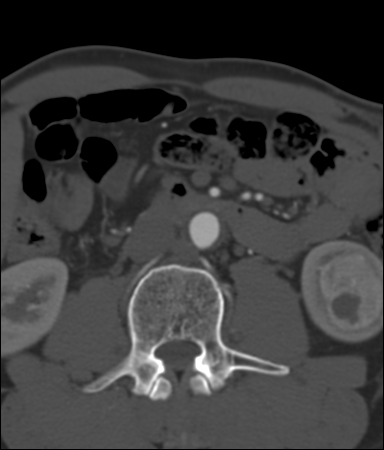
Transverse CT angiography image through the abdomen.
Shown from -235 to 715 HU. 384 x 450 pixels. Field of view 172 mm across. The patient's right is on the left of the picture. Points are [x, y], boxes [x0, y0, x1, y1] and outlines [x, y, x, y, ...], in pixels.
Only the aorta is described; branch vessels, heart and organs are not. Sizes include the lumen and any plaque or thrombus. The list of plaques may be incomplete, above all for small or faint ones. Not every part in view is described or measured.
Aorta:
Abdominal aorta [189, 213, 218, 246]: no aneurysm, dissection or stenosis, 16 x 13 mm.
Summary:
No aneurysm, dissection or stenosis here.